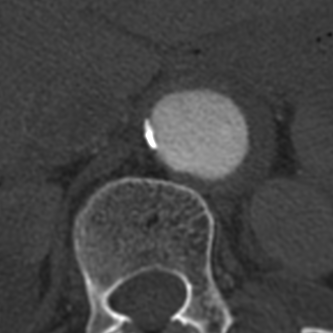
CT angiogram of the aorta, axial slice.
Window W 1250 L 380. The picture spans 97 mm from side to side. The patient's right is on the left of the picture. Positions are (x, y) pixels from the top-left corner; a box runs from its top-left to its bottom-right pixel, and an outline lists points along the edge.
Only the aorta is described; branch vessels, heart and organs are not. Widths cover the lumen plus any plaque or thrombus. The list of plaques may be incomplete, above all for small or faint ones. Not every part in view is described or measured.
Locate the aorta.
Outline (175, 89) (213, 89) (231, 98) (243, 112) (248, 126) (248, 154) (224, 180) (203, 182) (173, 173) (145, 142) (143, 119) (165, 93).
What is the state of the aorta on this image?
No aneurysm, dissection or stenosis.
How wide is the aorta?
About 27 mm wide, cut at a slant.
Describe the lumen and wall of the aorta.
Lumen: near 440 HU. Calcified plaque: (149, 136), along the right wall.